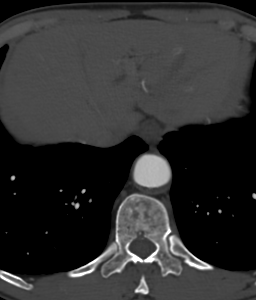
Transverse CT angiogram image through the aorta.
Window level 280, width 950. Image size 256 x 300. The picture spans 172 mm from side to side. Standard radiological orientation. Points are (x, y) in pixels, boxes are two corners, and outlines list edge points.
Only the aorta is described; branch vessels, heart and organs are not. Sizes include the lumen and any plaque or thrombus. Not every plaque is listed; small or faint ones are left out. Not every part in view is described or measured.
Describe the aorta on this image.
[{"segment": "aorta", "location": "(131, 154)-(170, 191)", "finding": "no aneurysm, dissection or stenosis", "size": "about 26 mm across", "contrast-filled lumen": "about 470 HU"}]